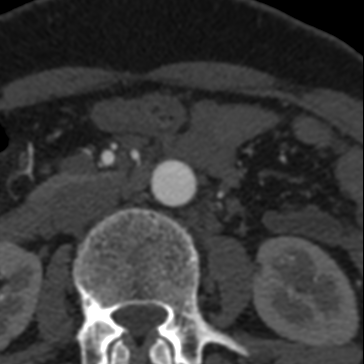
Transverse CT angiography image through the abdomen.
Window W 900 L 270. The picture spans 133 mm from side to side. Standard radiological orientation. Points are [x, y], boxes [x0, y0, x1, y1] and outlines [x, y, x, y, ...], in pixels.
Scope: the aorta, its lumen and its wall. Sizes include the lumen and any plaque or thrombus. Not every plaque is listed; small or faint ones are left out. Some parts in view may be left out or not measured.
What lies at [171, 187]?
Patent lumen of the abdominal aorta.
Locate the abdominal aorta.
Outline [167, 160, 185, 164, 194, 177, 194, 192, 187, 201, 178, 205, 163, 203, 151, 188, 153, 172].
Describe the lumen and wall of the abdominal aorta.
Patent lumen: about 380 HU.
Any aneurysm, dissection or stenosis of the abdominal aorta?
No aneurysm, dissection or stenosis.
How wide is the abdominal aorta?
Diameter about 16 mm.